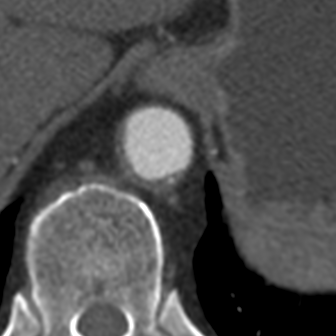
Axial CT angiography image of the chest.
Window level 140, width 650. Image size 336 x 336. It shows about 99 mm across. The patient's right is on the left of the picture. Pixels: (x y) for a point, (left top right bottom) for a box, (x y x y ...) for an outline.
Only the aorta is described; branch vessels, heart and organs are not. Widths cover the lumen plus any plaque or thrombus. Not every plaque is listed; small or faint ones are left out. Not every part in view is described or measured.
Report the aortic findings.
Descending aorta: (118 106 190 185)
- finding: not aneurysmal, dissected or narrowed
- size: 24 x 21 mm
- patent lumen: outline (146 109 173 113 190 139 190 152 182 167 150 178 136 170 127 152 129 121), near 280 HU
- non-calcified wall material: (127 160), along the right posterior wall, near 80 HU